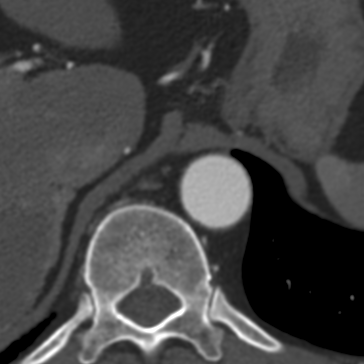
Axial CT angiogram image of the aorta.
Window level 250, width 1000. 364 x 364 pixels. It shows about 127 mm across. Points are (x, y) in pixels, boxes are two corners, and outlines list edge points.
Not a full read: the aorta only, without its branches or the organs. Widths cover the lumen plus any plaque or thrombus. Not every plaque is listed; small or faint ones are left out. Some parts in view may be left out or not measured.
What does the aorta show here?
Aorta outline (206, 156) (225, 156) (233, 160) (245, 172) (249, 182) (247, 208) (227, 226) (202, 224) (182, 202) (182, 178) (186, 170): not aneurysmal, dissected or narrowed, measuring 25 by 24 mm.